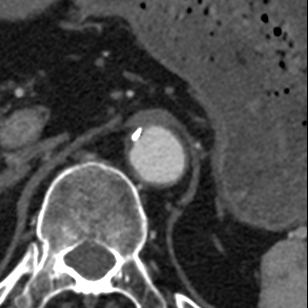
Transverse CT angiography image through the aorta.
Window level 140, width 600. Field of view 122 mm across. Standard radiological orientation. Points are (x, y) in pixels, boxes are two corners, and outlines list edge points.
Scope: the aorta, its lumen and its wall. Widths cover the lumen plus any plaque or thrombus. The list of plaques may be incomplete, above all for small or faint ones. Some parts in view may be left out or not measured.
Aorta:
Aorta outline (139, 127) (159, 127) (178, 142) (183, 165) (182, 176) (175, 185) (147, 187) (128, 169) (125, 144): not aneurysmal, dissected or narrowed, 26 x 22 mm. Patent lumen: (160, 157). Non-calcified wall material: outline (130, 139) (134, 146) (129, 159) (142, 178) (158, 182) (170, 181) (179, 176) (180, 180) (171, 187) (147, 187) (140, 183) (125, 161) (125, 144), on the right posterior side, near 50 HU. Wall calcification: (136, 135), along the right anterior wall.
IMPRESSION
No aneurysm, dissection or stenosis here. Atherosclerosis, with calcified plaque and non-calcified plaque or thrombus.